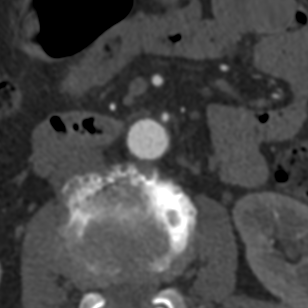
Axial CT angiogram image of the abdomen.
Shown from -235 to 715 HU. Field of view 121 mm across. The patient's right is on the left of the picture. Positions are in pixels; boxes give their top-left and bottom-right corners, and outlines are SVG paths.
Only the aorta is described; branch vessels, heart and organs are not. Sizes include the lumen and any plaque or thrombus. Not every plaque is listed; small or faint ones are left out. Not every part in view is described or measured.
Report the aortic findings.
Abdominal aorta: x1=127 y1=119 x2=167 y2=158
- finding: single lumen, without aneurysm or stenosis
- size: diameter about 16 mm